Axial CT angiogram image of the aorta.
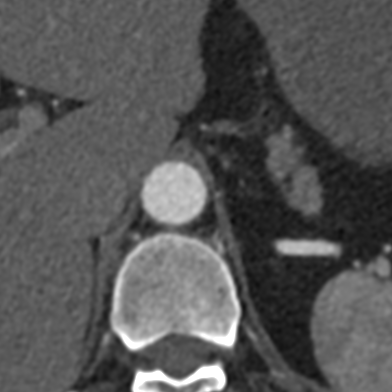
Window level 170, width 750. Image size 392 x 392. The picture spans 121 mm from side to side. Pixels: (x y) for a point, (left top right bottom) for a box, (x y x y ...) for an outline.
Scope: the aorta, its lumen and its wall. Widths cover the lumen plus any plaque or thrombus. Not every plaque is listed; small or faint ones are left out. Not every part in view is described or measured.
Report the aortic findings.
Aorta: (144 162 204 222)
- finding: unremarkable
- size: measuring 19 by 19 mm